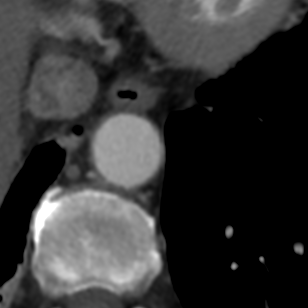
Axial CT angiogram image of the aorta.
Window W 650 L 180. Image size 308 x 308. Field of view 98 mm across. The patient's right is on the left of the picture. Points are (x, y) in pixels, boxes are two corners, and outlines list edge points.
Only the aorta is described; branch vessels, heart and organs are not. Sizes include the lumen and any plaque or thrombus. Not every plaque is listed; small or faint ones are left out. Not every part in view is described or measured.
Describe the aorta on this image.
[{"segment": "aorta", "location": "outline (120, 115) (145, 121) (159, 145) (154, 168) (135, 183) (116, 183) (97, 166) (97, 134) (110, 119)", "finding": "no aneurysm, dissection or stenosis", "size": "measuring 22 by 21 mm", "patent lumen": "near 250 HU"}]